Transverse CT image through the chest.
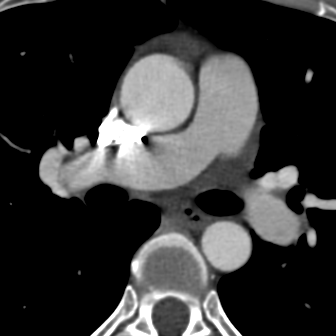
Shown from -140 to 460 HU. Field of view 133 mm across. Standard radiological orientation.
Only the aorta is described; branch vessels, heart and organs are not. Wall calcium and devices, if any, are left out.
The image passes through the ascending aorta and descending aorta.
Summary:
This is an arterial-phase CT angiogram. The aortic blood measures about 290 HU. Normal aorta.